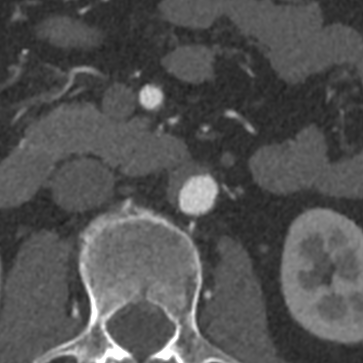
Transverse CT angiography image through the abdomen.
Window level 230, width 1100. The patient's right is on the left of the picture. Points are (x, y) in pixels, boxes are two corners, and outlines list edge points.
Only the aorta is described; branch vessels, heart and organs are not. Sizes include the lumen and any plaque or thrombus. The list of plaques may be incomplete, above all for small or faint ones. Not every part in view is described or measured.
FINDINGS
Abdominal aorta outline (185, 167) (200, 169) (217, 186) (212, 204) (204, 212) (188, 214) (169, 199) (169, 181): dissection, with two lumens. True lumen: outline (205, 175) (217, 186) (212, 204) (204, 212) (184, 212) (178, 204) (183, 186) (193, 176), on the left posterior side, about 520 HU. False lumen: (177, 181), on the right anterior side, near 60 HU.
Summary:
Dissection of the abdominal aorta.